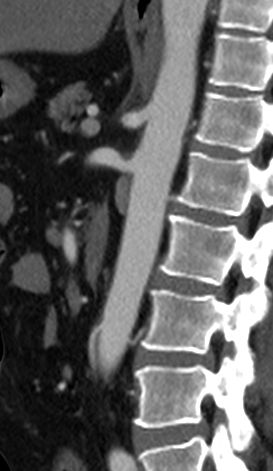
Sagittal CT angiography reformat of the abdominal aorta.
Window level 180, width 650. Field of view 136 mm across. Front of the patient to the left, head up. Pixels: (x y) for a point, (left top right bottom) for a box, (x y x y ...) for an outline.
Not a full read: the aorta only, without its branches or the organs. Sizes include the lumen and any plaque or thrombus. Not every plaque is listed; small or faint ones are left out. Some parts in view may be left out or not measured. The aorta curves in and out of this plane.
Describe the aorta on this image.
Aorta from the descending thoracic part to the abdominal part outline (163 0 207 0 196 36 192 102 169 181 168 201 156 251 129 339 114 365 102 365 99 326 114 284 134 176 126 165 143 139 147 123 139 116 153 98 166 53): no aneurysm, dissection or stenosis, greatest width here about 21 mm.